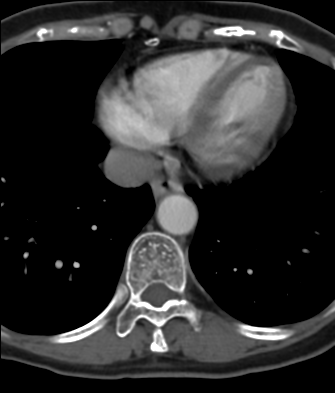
CT angiography of the aorta, axial slice.
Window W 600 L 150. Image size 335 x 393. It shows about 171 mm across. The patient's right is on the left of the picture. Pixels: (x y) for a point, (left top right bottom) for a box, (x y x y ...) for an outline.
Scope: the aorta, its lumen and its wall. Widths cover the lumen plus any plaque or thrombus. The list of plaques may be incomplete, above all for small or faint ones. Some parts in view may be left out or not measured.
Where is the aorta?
(159 195 194 232).
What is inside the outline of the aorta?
Lumen: near 240 HU.
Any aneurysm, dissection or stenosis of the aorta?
No aneurysm, dissection or stenosis.
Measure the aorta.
Diameter about 19 mm.